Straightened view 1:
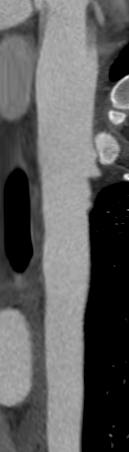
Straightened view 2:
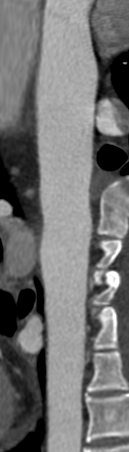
CT angiography: the aorta straightened along its center line, two perpendicular views.
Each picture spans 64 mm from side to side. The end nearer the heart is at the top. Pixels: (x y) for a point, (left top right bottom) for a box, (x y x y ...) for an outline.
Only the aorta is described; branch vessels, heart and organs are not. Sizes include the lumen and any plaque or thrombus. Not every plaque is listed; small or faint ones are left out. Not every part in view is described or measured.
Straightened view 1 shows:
Aorta from the ascending part to the descending thoracic part (35 0 102 451): normal, up to about 29 mm wide on this picture.
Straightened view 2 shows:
Aorta from the ascending part to the descending thoracic part (36 0 98 451): unremarkable, greatest width here about 28 mm.
Impression:
Normal aorta here.